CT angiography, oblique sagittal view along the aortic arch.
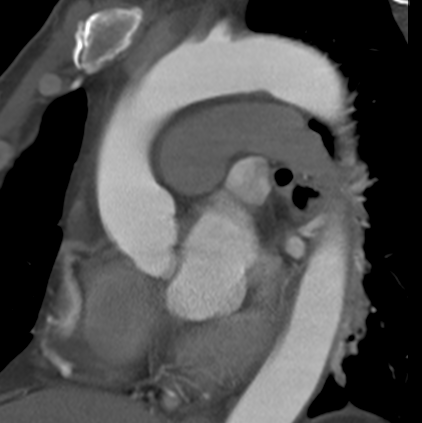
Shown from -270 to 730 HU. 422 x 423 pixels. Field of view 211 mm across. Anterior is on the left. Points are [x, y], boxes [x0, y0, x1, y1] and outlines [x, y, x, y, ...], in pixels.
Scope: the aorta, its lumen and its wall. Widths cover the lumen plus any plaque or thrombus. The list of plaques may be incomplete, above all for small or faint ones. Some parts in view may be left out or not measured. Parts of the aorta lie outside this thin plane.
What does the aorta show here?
Aorta from the ascending part to the arch outline [215, 29, 225, 29, 223, 34, 230, 41, 263, 36, 320, 56, 338, 80, 336, 116, 321, 115, 266, 88, 192, 100, 145, 126, 145, 162, 165, 192, 99, 193, 102, 147, 117, 109, 132, 105, 145, 77, 165, 56, 185, 42, 200, 44]: no dissection or stenosis seen; the true width is hard to judge on this cut, cut off-center by this plane.
Aorta from the descending thoracic part to the diaphragm outline [326, 245, 339, 245, 341, 252, 339, 254, 341, 256, 341, 302, 336, 327, 311, 392, 290, 422, 230, 422, 235, 409, 243, 400, 253, 381, 266, 366, 275, 360, 283, 347, 291, 329, 298, 296, 301, 294, 300, 291, 309, 267, 317, 253, 320, 253]: single lumen, without aneurysm or stenosis, greatest width here about 26 mm.